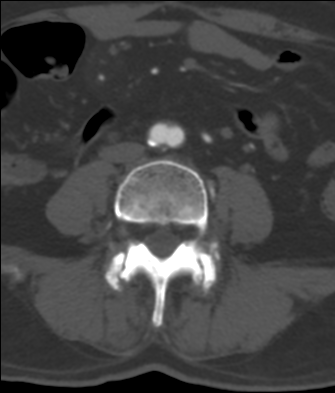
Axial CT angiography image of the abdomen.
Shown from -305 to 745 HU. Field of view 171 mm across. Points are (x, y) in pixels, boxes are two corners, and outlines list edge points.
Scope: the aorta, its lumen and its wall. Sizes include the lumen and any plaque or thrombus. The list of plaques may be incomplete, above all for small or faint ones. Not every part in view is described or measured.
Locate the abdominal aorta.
Outline (156, 124) (178, 127) (182, 131) (182, 141) (176, 146) (160, 143) (155, 147) (149, 147) (147, 139).
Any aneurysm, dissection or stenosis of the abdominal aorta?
No aneurysm, dissection or stenosis.
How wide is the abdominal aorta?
About 12 mm wide, cut at a slant.
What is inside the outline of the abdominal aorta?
Patent lumen: about 450 HU. Calcified plaque: (152, 143), along the right posterior wall.